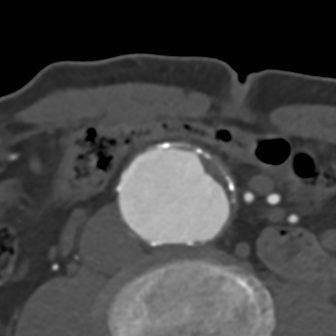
Axial CT angiography image of the abdomen.
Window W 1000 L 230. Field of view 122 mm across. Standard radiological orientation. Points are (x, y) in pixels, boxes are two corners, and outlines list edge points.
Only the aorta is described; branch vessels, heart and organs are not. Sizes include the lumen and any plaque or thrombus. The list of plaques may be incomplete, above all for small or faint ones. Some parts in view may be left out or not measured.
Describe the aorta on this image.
Abdominal aorta (115, 143)-(236, 247): aneurysm, diameter about 41 mm. Non-calcified plaque or thrombus: outline (214, 156) (220, 161) (217, 169) (232, 185) (229, 193) (205, 170) (202, 160), on the left anterior side. Wall calcification: (166, 145), along the anterior wall.